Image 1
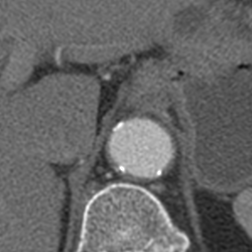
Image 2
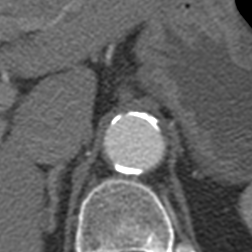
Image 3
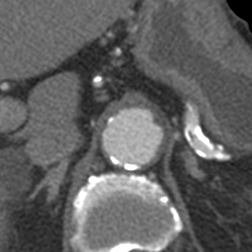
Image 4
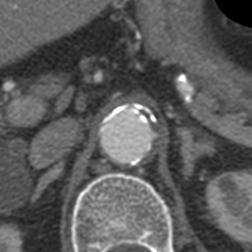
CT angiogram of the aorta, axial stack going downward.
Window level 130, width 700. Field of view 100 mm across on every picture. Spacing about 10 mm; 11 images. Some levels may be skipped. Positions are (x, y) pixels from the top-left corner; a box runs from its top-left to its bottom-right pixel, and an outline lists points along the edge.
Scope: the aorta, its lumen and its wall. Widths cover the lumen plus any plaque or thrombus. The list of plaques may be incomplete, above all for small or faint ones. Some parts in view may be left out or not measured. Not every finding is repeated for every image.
Image 4. Abdominal aorta (101, 104)-(159, 166): no aneurysm, dissection or stenosis, diameter about 24 mm. Patent lumen: (125, 137). Non-calcified wall material: (154, 128), on the left side; (154, 146), on the left posterior side. Wall calcification: (117, 110), on the anterior side; (133, 162), on the posterior side.
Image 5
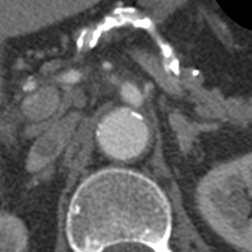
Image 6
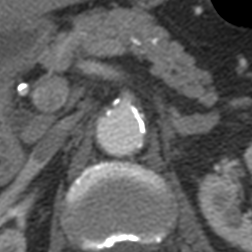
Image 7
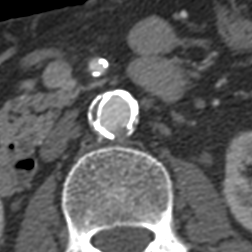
Image 7. Abdominal aorta (87, 91)-(139, 139): luminal narrowing, about 20 mm across. Wall calcification: (134, 108).
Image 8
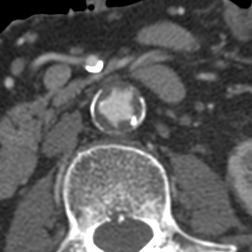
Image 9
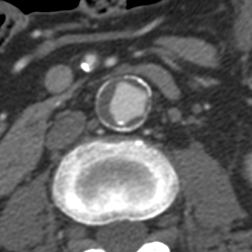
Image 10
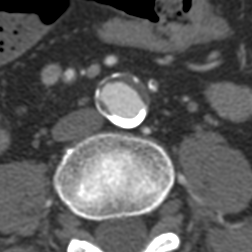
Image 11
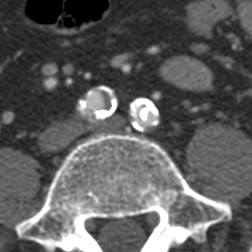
Image 11. Right iliac artery (79, 87)-(115, 120): narrowed lumen (stenosis), about 13 mm wide, cut at a slant. Wall calcification: (83, 103), along the right wall; (90, 93), along the right anterior wall; (101, 113), on the posterior side. Left iliac artery (129, 99)-(157, 130): narrowed lumen (stenosis), short axis about 12 mm (oblique cut). Wall calcification: (135, 125), along the right posterior wall; (150, 105); (154, 123), on the left posterior side.
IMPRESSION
Stenosis of the abdominal aorta, right iliac artery and left iliac artery, seen from images 7 to 11. Wall thickening (plaque or thrombus) of the abdominal aorta, seen from images 9 to 10. Calcified and non-calcified wall material.